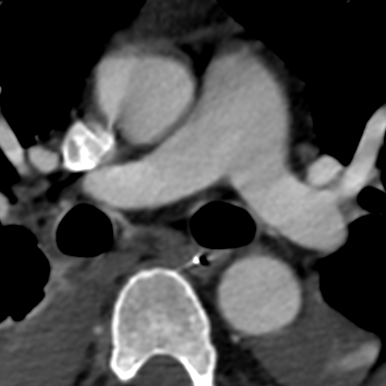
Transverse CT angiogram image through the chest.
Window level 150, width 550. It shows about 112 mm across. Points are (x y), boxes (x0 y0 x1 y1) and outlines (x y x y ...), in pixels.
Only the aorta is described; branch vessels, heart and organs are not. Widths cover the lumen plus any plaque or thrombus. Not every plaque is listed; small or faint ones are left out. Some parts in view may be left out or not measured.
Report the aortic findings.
Ascending aorta: (98 58 191 140)
- finding: normal
- size: measuring 28 by 24 mm
- patent lumen: near 210 HU
Descending thoracic aorta: (220 258 297 333)
- finding: normal
- size: measuring 23 by 22 mm
- patent lumen: about 210 HU